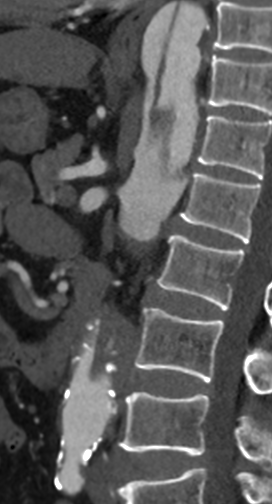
Sagittal CT angiogram reformat of the abdominal aorta.
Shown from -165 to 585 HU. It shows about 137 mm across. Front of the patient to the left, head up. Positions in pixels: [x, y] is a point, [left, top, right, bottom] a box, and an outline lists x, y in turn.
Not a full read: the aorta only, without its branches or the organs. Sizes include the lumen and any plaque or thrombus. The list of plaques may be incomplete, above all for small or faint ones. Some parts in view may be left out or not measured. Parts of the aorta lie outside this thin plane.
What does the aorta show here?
Aorta from the descending thoracic part to the abdominal part outline [171, 3, 193, 4, 213, 23, 208, 55, 191, 79, 199, 140, 179, 173, 187, 175, 187, 184, 158, 221, 149, 253, 135, 259, 123, 245, 122, 237, 133, 235, 123, 227, 119, 190, 135, 168, 144, 126, 149, 88, 144, 35]: dissection, up to about 32 mm wide on this picture. True lumen: [180, 69], about 310 HU. False lumen: outline [144, 125, 148, 127, 147, 144, 159, 139, 162, 145, 158, 154, 160, 176, 187, 180, 176, 202, 157, 222, 156, 233, 151, 238, 136, 238, 132, 226, 129, 232, 123, 227, 126, 224, 123, 222, 125, 211, 121, 195, 136, 165, 135, 152]; outline [171, 3, 174, 3, 175, 6, 168, 31, 161, 45, 162, 50, 150, 91, 148, 90, 149, 77, 143, 63, 144, 35, 153, 17, 161, 8]. Non-calcified wall material: outline [126, 237, 135, 237, 139, 241, 150, 240, 153, 243, 147, 253, 141, 255, 143, 258, 138, 259, 136, 255, 127, 253, 128, 248, 124, 244]; outline [152, 105, 159, 108, 171, 108, 174, 113, 149, 114]; outline [204, 28, 210, 35, 208, 41, 210, 48, 207, 55, 202, 58, 196, 44].
Abdominal aorta outline [100, 307, 116, 307, 113, 309, 139, 335, 123, 369, 119, 390, 123, 403, 116, 405, 120, 410, 108, 422, 110, 429, 100, 434, 99, 447, 88, 452, 87, 447, 63, 447, 59, 433, 64, 431, 63, 421, 56, 415, 70, 380, 72, 347, 80, 344, 75, 338]: dissected segment, up to about 27 mm wide on this picture. True lumen: [86, 413], about 310 HU. Non-calcified wall material: [60, 411]; outline [100, 307, 112, 307, 129, 320, 138, 335, 138, 345, 127, 357, 119, 390, 110, 385, 105, 374, 95, 379, 89, 377, 95, 351, 93, 336, 82, 344, 82, 353, 75, 355, 72, 349, 80, 344, 77, 338, 88, 327, 85, 323, 93, 318, 94, 312, 99, 312]. Calcified plaque: [67, 394]; [77, 358]; [88, 452]; [109, 368]; [112, 393].